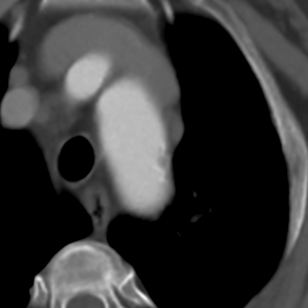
CT angiogram of the upper chest, axial slice.
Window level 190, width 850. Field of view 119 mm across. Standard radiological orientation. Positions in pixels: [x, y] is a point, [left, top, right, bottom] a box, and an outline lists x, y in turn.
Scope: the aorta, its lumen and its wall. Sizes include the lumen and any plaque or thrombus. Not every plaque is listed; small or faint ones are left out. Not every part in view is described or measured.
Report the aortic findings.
[{"segment": "aortic arch", "location": "[102, 95, 169, 206]", "finding": "single lumen, without aneurysm or stenosis", "size": "cut lengthwise, about 22 mm wide"}]